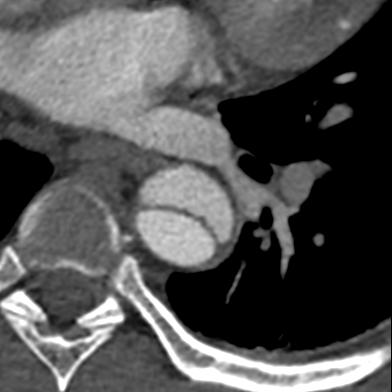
CT angiogram of the chest, axial slice.
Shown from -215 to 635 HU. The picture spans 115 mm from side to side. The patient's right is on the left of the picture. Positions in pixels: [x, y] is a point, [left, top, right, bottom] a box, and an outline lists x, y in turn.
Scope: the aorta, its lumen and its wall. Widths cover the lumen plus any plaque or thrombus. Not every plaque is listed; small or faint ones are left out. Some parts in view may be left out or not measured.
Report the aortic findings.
Descending thoracic aorta outline [180, 165, 191, 165, 210, 177, 226, 193, 233, 212, 231, 235, 208, 258, 191, 265, 177, 265, 161, 258, 145, 244, 135, 227, 140, 189, 145, 182, 159, 170]: dissected, with a true and a false lumen, 29 x 28 mm. True lumen: outline [152, 207, 189, 216, 198, 220, 214, 239, 218, 233, 223, 238, 215, 241, 215, 251, 208, 258, 191, 265, 177, 265, 152, 251, 135, 227, 138, 211], along the posterior wall, about 420 HU. False lumen: outline [180, 165, 200, 170, 226, 193, 233, 212, 231, 235, 225, 237, 216, 231, 203, 215, 140, 201, 140, 189, 150, 177, 159, 170], on the anterior side, near 360 HU.